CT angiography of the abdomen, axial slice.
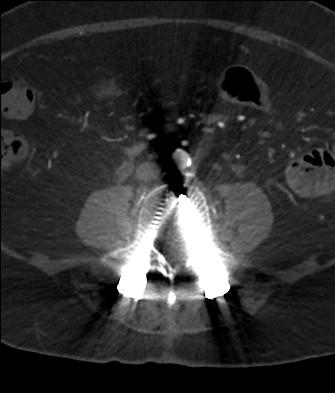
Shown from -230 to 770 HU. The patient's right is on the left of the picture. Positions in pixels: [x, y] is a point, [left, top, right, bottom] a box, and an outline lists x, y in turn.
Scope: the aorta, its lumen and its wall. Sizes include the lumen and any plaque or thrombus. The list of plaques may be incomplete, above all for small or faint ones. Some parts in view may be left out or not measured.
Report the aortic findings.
Abdominal aorta [181, 155, 190, 167]: not aneurysmal, dissected or narrowed. Lumen: [184, 161], near 430 HU. Calcified plaque: [189, 162].